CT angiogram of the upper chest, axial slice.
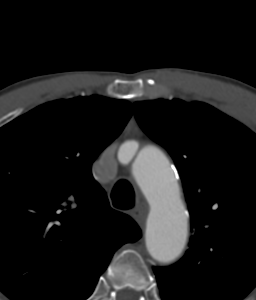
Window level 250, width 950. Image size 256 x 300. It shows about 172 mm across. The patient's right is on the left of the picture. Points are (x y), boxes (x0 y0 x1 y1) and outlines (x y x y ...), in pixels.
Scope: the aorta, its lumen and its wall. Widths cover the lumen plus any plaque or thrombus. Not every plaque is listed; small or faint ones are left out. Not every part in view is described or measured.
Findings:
Aortic arch outline (127 141 134 141 139 150 147 146 158 149 176 169 179 198 188 213 188 219 183 247 168 261 155 258 148 250 146 228 150 204 133 174 132 163 121 162 118 158 120 147): not aneurysmal, dissected or narrowed, seen along its length, about 27 mm in width. Lumen: about 400 HU. Calcified plaque: (173 167); (186 213).
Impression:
No aneurysm, dissection or stenosis here. Atherosclerosis, with aortic wall calcification.